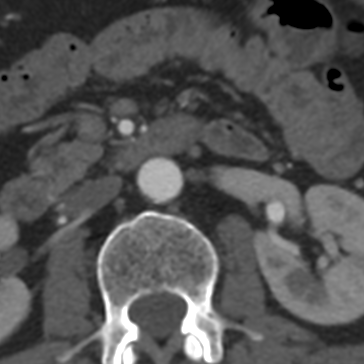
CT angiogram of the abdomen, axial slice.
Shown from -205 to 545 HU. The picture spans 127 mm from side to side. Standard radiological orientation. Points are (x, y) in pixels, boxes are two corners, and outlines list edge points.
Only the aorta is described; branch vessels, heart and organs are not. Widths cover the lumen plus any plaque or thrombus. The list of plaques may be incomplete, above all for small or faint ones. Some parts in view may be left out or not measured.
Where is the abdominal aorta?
(141, 160)-(180, 199).
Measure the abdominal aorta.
Measuring 14 by 14 mm.
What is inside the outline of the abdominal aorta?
Lumen: about 320 HU.
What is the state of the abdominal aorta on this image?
No aneurysm, dissection or stenosis.